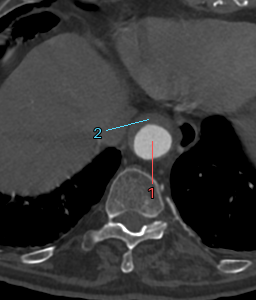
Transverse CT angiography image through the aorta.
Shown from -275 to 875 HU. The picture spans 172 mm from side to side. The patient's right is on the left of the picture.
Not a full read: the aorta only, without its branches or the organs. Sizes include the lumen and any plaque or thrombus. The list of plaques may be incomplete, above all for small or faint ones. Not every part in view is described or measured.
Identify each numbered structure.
1. Patent lumen of the aorta.
2. Non-calcified plaque or thrombus in the aorta.
Mild dilatation of the aorta. Atherosclerosis, with non-calcified plaque or thrombus.